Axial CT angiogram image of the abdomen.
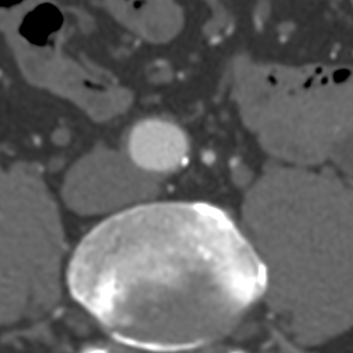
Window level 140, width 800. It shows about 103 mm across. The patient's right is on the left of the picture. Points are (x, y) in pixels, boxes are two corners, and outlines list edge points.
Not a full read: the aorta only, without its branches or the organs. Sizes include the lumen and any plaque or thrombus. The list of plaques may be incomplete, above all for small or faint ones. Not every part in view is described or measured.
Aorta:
Abdominal aorta outline (145, 120) (168, 122) (182, 132) (187, 144) (187, 162) (182, 167) (147, 170) (133, 160) (130, 135): no aneurysm, dissection or stenosis, measuring 18 by 15 mm. Contrast-filled lumen: about 300 HU. Calcified plaque: (185, 160), on the left posterior side.
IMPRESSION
No aneurysm, dissection or stenosis here. Atherosclerosis, with aortic wall calcification.